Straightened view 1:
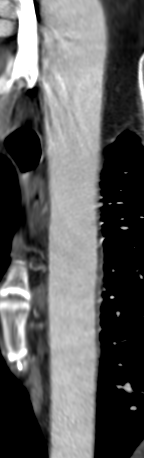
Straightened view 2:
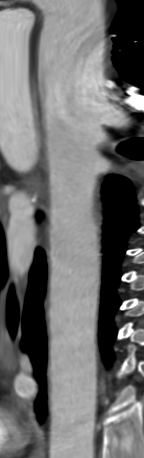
Straightened (curved planar) CT angiography reformats of the aorta in two planes at right angles.
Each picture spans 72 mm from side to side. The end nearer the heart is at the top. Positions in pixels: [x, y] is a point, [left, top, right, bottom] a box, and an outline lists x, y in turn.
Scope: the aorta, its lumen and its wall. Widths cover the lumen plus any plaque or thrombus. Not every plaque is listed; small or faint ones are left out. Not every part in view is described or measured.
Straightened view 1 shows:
[{"segment": "aorta from the ascending part to the descending thoracic part", "location": "[37, 0, 109, 457]", "finding": "single lumen, without aneurysm or stenosis", "size": "greatest width here about 32 mm", "non-calcified wall material": "[97, 340]; [98, 324]"}]
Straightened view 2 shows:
[{"segment": "aorta from the ascending part to the descending thoracic part", "location": "outline [25, 0, 106, 2, 103, 76, 109, 83, 106, 89, 114, 96, 95, 149, 103, 160, 90, 210, 98, 252, 93, 457, 50, 457, 52, 195, 38, 71, 43, 27, 39, 11]", "finding": "not aneurysmal, dissected or narrowed", "size": "up to about 33 mm wide on this picture"}]
Conclusion:
No aneurysm, dissection or stenosis here. Atherosclerosis, with non-calcified plaque or thrombus.